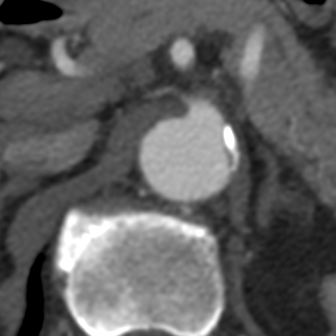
Transverse CT angiography image through the aorta.
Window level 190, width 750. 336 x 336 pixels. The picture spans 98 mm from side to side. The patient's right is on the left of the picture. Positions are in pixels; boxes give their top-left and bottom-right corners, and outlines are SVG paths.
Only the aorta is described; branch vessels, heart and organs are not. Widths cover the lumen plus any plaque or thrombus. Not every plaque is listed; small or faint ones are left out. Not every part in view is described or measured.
Findings:
Aorta outline M192 99L209 101L221 113L237 138L239 155L228 182L216 194L195 201H174L161 197L144 178L139 166V141L161 119L182 117Z: mildly dilated, about 29 mm across. Lumen: about 320 HU. Calcified plaque: (x=228, y=135), along the left wall.
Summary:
Mild dilatation of the aorta. Calcified plaque.